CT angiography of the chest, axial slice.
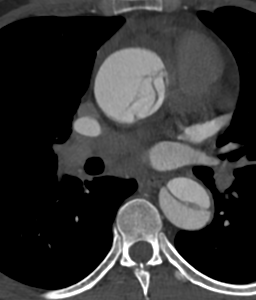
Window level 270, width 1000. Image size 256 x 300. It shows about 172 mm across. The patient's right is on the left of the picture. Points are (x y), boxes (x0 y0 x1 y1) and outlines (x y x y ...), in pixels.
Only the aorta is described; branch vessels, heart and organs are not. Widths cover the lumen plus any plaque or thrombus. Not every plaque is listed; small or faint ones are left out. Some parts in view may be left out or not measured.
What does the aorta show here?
Ascending aorta (95 49 164 122): dissected, with a true and a false lumen, diameter about 49 mm. True lumen: (143 103), on the left posterior side, about 410 HU. False lumen: (120 79), about 390 HU.
Descending aorta (160 178 209 228): dissection, about 31 mm wide, cut at a slant. True lumen: outline (175 178 187 178 197 183 208 196 208 207 201 210 198 204 190 201 186 202 175 196 167 186 167 184), along the anterior wall. False lumen: outline (161 191 165 191 173 200 188 208 208 212 208 219 198 228 184 228 176 225 168 218 160 205), along the posterior wall, about 360 HU.
The ascending aorta is involved: Stanford type A.